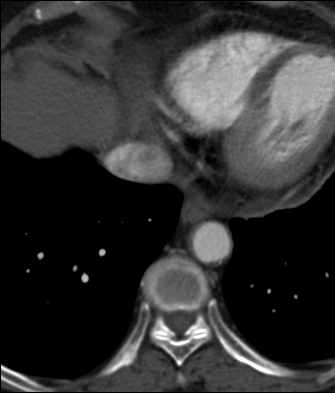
Transverse CT angiogram image through the chest.
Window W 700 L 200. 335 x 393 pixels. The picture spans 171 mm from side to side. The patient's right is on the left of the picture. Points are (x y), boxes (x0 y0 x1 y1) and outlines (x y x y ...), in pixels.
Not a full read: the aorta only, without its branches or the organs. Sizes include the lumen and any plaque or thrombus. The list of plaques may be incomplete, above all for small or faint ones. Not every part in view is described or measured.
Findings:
Descending thoracic aorta outline (207 224 220 225 228 238 227 252 215 260 202 260 195 250 195 235 203 225): no aneurysm, dissection or stenosis, measuring 20 by 18 mm.
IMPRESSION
No aneurysm, dissection or stenosis here.